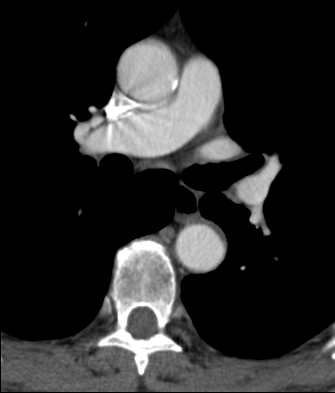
Transverse CT angiogram image through the chest.
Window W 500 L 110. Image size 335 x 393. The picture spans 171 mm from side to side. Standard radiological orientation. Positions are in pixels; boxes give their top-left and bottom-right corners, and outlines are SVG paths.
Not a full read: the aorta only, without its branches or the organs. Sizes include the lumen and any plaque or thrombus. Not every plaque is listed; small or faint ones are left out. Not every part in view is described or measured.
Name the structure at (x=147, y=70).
Patent lumen of the proximal ascending aorta.
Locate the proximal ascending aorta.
Outline M142 43L163 45L181 72V79L176 91L165 101L151 106H143L128 99L124 95L119 75L122 56L130 47Z.
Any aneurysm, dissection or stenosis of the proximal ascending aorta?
Not aneurysmal, dissected or narrowed.
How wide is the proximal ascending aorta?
Measuring 33 by 31 mm.
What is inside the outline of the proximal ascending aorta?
Patent lumen: near 220 HU. Wall calcification: (x=175, y=84), along the left wall.
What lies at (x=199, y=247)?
Patent lumen of the descending aorta.
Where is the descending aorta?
Outline M195 219L215 221L224 230L227 237L226 254L210 269H191L177 254L179 231L189 221Z.
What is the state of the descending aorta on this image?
Not aneurysmal, dissected or narrowed.
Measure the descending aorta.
27 x 26 mm.
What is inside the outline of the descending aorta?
Patent lumen: outline M193 224L209 227L223 244L222 257L210 269H191L177 254L179 234L188 225Z. Non-calcified wall material: outline M195 219L215 221L224 230L227 244L224 245L214 230L206 224L189 223Z, on the left anterior side.